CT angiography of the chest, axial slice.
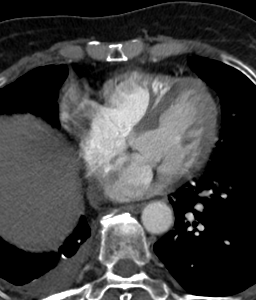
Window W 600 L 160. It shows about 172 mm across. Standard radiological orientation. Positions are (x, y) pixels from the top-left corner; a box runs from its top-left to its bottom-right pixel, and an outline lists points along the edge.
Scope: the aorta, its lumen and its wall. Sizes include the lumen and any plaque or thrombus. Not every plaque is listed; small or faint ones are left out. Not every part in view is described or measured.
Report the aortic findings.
Descending thoracic aorta outline (153, 202) (163, 202) (171, 212) (170, 224) (165, 230) (160, 232) (149, 231) (142, 220) (142, 211) (148, 204): single lumen, without aneurysm or stenosis, about 21 mm across. Lumen: about 280 HU.